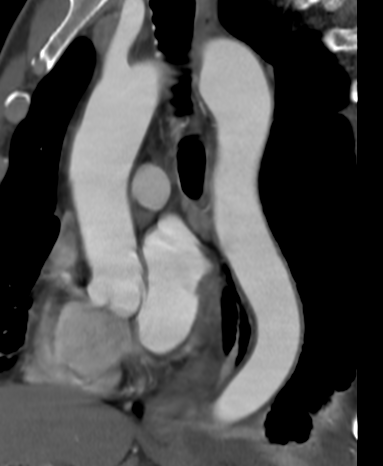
CT angiogram, oblique sagittal view along the aortic arch.
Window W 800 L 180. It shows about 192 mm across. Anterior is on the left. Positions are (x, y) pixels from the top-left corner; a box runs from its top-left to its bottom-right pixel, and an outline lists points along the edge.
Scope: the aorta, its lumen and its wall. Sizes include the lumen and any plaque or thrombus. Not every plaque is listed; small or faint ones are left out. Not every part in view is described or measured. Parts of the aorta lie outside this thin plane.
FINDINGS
Ascending aorta outline (135, 34) (125, 52) (127, 64) (135, 67) (148, 62) (157, 67) (160, 75) (156, 103) (132, 159) (125, 186) (133, 249) (141, 271) (139, 276) (94, 276) (73, 195) (73, 145) (88, 102) (103, 77) (110, 47): single lumen, without aneurysm or stenosis, greatest width here about 31 mm.
Descending aorta outline (218, 39) (245, 47) (267, 86) (270, 109) (255, 164) (253, 193) (289, 280) (299, 325) (296, 351) (279, 385) (260, 406) (232, 421) (221, 421) (215, 407) (250, 361) (259, 329) (253, 304) (215, 220) (220, 140) (217, 117) (200, 91) (200, 81) (204, 50): mildly dilated, up to about 32 mm wide on this picture.
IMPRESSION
Mild dilatation of the descending aorta.